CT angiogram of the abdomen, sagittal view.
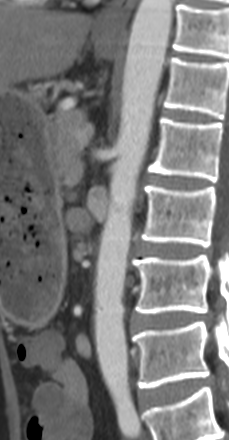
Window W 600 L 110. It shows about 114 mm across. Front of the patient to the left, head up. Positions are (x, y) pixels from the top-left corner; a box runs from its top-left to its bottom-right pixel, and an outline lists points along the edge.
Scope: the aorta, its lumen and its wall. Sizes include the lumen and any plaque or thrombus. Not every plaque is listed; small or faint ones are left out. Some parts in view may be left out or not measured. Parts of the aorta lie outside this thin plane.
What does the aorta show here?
Aorta from the descending thoracic part to the abdominal part: outline (142, 0) (171, 0) (170, 22) (129, 207) (130, 238) (121, 289) (128, 392) (120, 392) (106, 381) (96, 328) (89, 320) (96, 314) (92, 306) (98, 263) (119, 159) (126, 56)
- finding: no aneurysm, dissection or stenosis
- size: up to about 18 mm wide on this picture
- non-calcified plaque or thrombus: (92, 322), about 30 HU